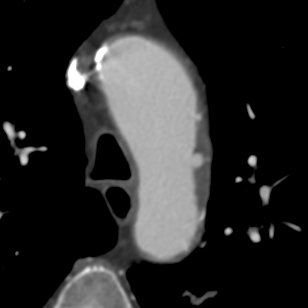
CT angiogram of the upper chest, axial slice.
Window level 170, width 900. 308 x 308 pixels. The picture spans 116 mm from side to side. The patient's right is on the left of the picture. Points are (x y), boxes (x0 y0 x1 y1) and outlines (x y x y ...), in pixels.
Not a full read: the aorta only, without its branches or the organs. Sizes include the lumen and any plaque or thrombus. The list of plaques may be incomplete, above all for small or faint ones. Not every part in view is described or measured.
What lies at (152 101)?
Patent lumen of the aortic arch.
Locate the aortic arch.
(93 36 207 259).
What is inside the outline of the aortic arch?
Patent lumen: about 340 HU. Non-calcified wall material: outline (197 126 202 127 207 146 207 170 199 203 194 195 192 177 192 170 203 161 201 155 193 151), near 20 HU. Wall calcification: (99 55).
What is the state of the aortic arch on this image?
No aneurysm, dissection or stenosis.
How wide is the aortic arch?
Seen along its length, about 31 mm in width.